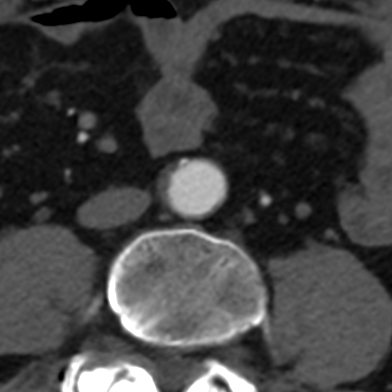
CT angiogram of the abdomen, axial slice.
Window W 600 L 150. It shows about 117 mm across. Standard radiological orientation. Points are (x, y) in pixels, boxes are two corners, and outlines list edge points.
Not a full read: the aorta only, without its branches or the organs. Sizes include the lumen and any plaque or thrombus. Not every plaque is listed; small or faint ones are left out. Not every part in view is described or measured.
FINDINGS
Abdominal aorta (157, 160)-(223, 213): not aneurysmal, dissected or narrowed, measuring 20 by 16 mm. Patent lumen: outline (191, 161) (214, 167) (223, 178) (223, 194) (202, 213) (178, 211) (169, 192) (173, 175), near 280 HU. Non-calcified plaque or thrombus: outline (172, 162) (179, 169) (170, 178) (167, 192) (172, 203) (168, 205) (157, 192) (157, 181), on the right side.
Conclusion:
No aneurysm, dissection or stenosis here. Atherosclerosis, with non-calcified plaque or thrombus.